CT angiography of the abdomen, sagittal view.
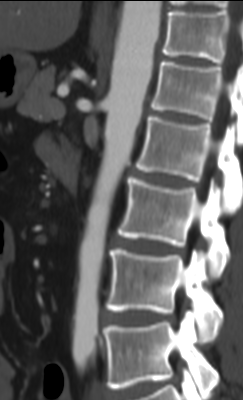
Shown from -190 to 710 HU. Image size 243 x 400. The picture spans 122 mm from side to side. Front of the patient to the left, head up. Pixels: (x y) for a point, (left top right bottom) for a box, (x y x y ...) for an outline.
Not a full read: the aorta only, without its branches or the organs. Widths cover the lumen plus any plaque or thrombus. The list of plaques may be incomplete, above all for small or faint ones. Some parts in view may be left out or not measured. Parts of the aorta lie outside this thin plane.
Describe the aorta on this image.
Aorta from the diaphragm to the abdominal part: outline (124 1 162 3 151 76 129 162 120 173 108 208 96 293 99 308 96 344 92 354 73 349 79 254 86 234 83 231 94 183 105 151 105 98 110 89 114 46)
- finding: no aneurysm, dissection or stenosis
- size: up to about 20 mm wide on this picture